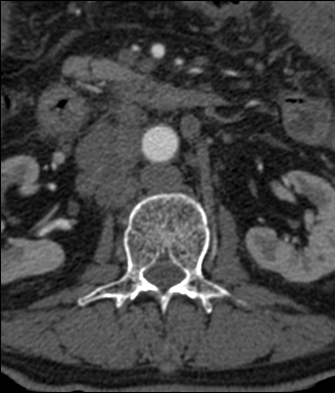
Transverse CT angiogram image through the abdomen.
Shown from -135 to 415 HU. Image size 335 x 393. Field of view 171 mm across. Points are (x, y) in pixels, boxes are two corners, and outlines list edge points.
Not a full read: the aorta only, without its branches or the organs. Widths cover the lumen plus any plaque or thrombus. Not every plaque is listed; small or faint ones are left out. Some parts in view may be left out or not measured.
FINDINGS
Abdominal aorta (141, 126)-(177, 161): single lumen, without aneurysm or stenosis, measuring 20 by 18 mm.
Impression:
No aneurysm, dissection or stenosis here.